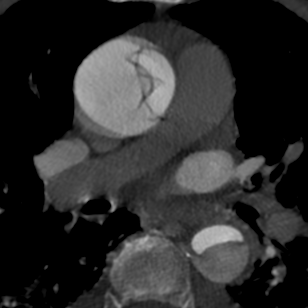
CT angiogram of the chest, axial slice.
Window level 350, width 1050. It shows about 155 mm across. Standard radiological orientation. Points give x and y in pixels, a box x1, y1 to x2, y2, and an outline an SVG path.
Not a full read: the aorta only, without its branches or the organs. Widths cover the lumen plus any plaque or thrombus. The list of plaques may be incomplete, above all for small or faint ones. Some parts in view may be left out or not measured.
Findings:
Ascending aorta outline M119 38H138L150 43L170 65L175 85L167 108L153 126L140 133L110 136L101 128L92 125L81 110L75 96V77L77 70L88 55L106 43Z: dissected, with a true and a false lumen, 50 x 48 mm. True lumen: outline M151 49L166 59L173 71V78H152L143 73L144 58Z, on the left anterior side; outline M154 81H173L174 91L167 108L157 117L158 121L153 125L150 119L155 115L158 104V100L152 93Z, on the left side. False lumen: outline M112 41L137 45V56L147 52L142 64L132 63L142 67V77L123 79L142 81L157 100L154 115L146 119L151 124L140 132L121 134L99 124L76 97L77 70Z, near 430 HU.
Descending aorta outline M214 225H226L237 229L241 233L243 245L249 256V263L233 281H208L190 257L194 235L205 227Z: dissected, with a true and a false lumen, diameter about 29 mm. True lumen: (x=209, y=237), on the anterior side. False lumen: (x=222, y=269), along the posterior wall, about 220 HU.
Summary:
Dissection of the ascending aorta and descending aorta. Stanford type A dissection, since it involves the ascending aorta.